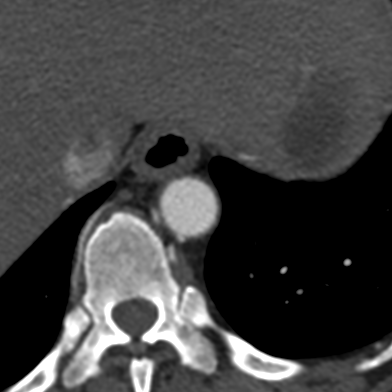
Axial CT angiogram image of the aorta.
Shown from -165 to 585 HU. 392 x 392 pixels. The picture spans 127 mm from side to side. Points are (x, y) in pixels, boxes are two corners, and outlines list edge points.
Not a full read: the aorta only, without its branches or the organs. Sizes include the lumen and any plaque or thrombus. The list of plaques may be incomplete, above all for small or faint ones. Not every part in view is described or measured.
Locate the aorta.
Outline (182, 179) (203, 183) (215, 199) (213, 221) (192, 236) (180, 236) (165, 221) (161, 207) (165, 189) (173, 181).
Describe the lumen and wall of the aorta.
Contrast-filled lumen: near 360 HU.
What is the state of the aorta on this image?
Unremarkable.
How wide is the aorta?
Diameter about 18 mm.